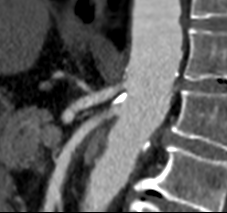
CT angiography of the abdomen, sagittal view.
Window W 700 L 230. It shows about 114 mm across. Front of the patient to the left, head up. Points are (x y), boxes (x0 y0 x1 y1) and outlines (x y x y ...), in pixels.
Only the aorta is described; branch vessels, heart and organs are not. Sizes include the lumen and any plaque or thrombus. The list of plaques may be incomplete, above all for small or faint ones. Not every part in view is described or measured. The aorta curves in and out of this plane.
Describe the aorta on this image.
Aorta from the descending thoracic part to the abdominal part outline (133 0 184 0 177 19 184 51 179 74 163 119 149 134 155 142 109 201 109 211 78 211 88 194 81 192 89 190 96 159 119 120 111 102 127 90 122 74 133 45): no aneurysm, dissection or stenosis, greatest width here about 24 mm. Non-calcified plaque or thrombus: outline (141 150 145 153 144 159 140 161 141 165 135 174 129 177 135 159); (182 2). Wall calcification: (121 97); (147 144); (176 74).